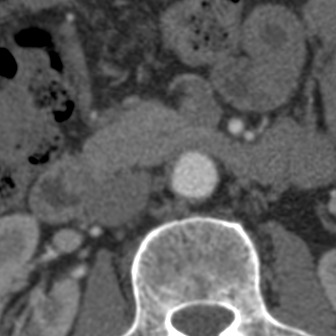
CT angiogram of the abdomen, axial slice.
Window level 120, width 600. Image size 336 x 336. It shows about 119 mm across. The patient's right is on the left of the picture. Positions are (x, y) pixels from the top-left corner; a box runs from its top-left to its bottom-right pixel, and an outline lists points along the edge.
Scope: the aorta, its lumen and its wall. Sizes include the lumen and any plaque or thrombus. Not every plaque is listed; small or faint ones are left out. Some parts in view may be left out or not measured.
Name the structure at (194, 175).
Patent lumen of the abdominal aorta.
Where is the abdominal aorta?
(174, 153)-(215, 196).
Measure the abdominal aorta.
16 x 15 mm.
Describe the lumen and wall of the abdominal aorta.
Patent lumen: near 230 HU.
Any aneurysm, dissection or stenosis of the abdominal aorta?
No aneurysm, dissection or stenosis.